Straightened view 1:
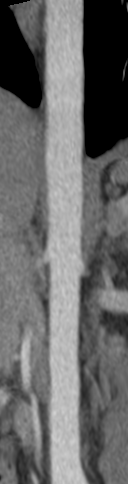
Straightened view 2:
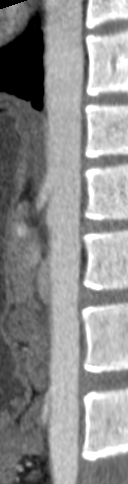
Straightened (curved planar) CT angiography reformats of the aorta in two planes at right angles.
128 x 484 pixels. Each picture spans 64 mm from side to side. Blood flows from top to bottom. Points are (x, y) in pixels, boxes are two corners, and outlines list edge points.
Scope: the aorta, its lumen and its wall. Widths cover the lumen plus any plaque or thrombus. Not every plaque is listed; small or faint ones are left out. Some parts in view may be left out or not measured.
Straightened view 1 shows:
Aorta from the descending thoracic part to the abdominal part (40, 0)-(87, 483): normal, up to about 18 mm wide on this picture.
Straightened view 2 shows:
Aorta from the descending thoracic part to the abdominal part (43, 0)-(82, 483): unremarkable, greatest width here about 18 mm.
Summary:
Normal aorta here.